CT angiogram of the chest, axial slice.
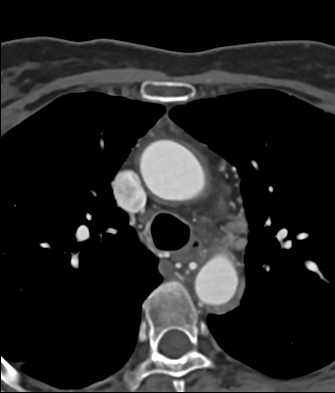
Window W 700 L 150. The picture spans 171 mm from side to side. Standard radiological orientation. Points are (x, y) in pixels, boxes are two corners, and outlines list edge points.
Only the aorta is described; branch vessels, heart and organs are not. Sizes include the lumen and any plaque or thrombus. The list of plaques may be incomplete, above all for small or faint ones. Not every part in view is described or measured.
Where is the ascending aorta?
(140, 140)-(203, 199).
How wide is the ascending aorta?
Short axis about 28 mm (oblique cut).
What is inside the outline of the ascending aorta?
Contrast-filled lumen: near 340 HU.
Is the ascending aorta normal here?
No aneurysm, dissection or stenosis.
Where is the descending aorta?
(194, 253)-(241, 308).
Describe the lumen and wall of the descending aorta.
Contrast-filled lumen: outline (218, 255) (231, 263) (235, 271) (235, 290) (223, 303) (207, 303) (198, 295) (195, 282) (200, 270), near 320 HU. Non-calcified wall material: outline (224, 253) (234, 257) (240, 266) (241, 291) (230, 306) (210, 308) (209, 304) (225, 303) (236, 290) (236, 271) (232, 263) (223, 256), on the left side, near 80 HU.
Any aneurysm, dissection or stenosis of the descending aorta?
Not aneurysmal, dissected or narrowed.
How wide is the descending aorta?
About 24 mm wide, cut at a slant.